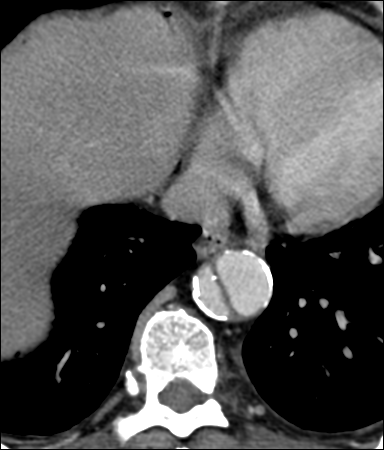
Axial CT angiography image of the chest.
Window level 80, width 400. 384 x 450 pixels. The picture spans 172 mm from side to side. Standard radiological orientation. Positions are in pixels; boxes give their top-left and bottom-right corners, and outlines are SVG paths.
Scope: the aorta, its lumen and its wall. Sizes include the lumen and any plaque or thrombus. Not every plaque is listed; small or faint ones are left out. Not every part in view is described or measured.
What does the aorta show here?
[{"segment": "descending thoracic aorta", "location": "outline M225 249H246L254 252L269 267L272 291L269 302L263 308L251 314L233 312L226 318H216L204 312L195 302L192 296V278L206 267L213 266Z", "finding": "dissected, with a true and a false lumen", "size": "measuring 37 by 30 mm", "true lumen": "outline M206 267H209L210 279L219 288L221 300L228 314H216L200 298L204 288L200 287L198 276Z, on the right side, near 170 HU", "false lumen": "(x=244, y=281), along the left wall, about 170 HU", "wall calcification": "(x=196, y=293), on the right posterior side; (x=213, y=277), on the right side; (x=266, y=268), along the left wall"}]